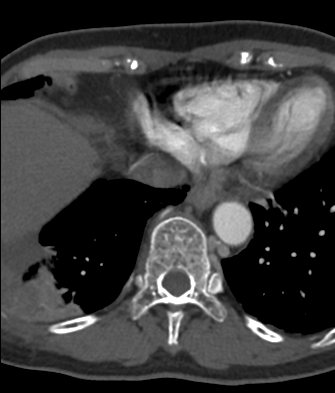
Axial CT angiogram image of the aorta.
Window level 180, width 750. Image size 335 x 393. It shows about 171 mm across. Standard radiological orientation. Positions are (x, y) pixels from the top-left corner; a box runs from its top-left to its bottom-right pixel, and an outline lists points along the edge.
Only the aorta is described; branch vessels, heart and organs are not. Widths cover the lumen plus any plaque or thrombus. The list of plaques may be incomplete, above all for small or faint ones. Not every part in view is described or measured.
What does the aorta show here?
Aorta (215, 203)-(249, 243): not aneurysmal, dissected or narrowed, 21 x 18 mm. Contrast-filled lumen: near 350 HU.